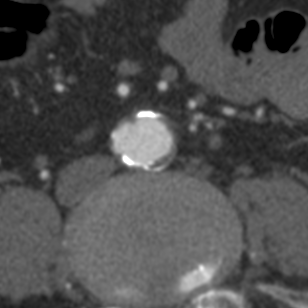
Transverse CT angiography image through the abdomen.
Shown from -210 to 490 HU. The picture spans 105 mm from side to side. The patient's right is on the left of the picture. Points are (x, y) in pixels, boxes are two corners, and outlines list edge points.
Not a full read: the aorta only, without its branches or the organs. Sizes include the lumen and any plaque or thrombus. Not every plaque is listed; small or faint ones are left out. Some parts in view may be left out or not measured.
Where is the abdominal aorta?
(115, 110)-(176, 168).
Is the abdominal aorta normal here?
No aneurysm, dissection or stenosis.
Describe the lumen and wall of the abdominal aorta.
Patent lumen: outline (144, 120) (158, 120) (168, 132) (163, 155) (140, 160) (127, 150) (117, 152) (116, 134) (127, 131) (134, 122). Non-calcified plaque or thrombus: (169, 127), on the left anterior side. Wall calcification: (126, 159), on the right posterior side; (149, 114), on the anterior side.
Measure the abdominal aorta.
Diameter about 21 mm.